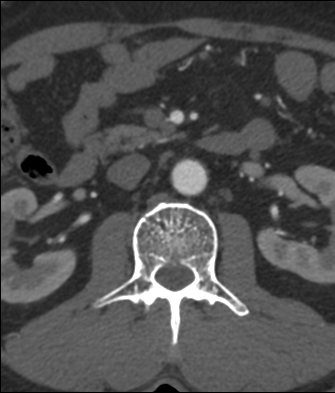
Axial CT angiogram image of the abdomen.
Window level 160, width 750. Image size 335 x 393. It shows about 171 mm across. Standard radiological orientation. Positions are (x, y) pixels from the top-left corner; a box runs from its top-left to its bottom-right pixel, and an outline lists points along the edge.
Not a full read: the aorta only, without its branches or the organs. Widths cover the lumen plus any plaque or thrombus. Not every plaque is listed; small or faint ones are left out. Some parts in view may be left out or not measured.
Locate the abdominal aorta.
Outline (185, 160) (198, 162) (205, 171) (205, 185) (194, 194) (182, 193) (173, 184) (173, 170).
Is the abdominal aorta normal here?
No aneurysm, dissection or stenosis.
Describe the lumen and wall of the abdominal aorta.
Patent lumen: about 310 HU.
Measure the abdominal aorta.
Diameter about 18 mm.